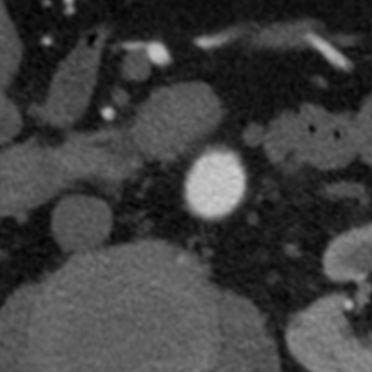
CT angiogram of the abdomen, axial slice.
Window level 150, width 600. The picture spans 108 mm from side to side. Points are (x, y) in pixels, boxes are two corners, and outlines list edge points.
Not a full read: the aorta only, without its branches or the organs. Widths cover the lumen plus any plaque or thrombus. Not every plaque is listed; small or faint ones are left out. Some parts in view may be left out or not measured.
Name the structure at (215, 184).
Contrast-filled lumen of the abdominal aorta.
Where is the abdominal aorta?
(186, 146)-(247, 216).
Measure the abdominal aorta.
Short axis about 17 mm (oblique cut).
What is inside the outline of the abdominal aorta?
Contrast-filled lumen: near 290 HU.
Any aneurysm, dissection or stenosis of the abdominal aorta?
Not aneurysmal, dissected or narrowed.